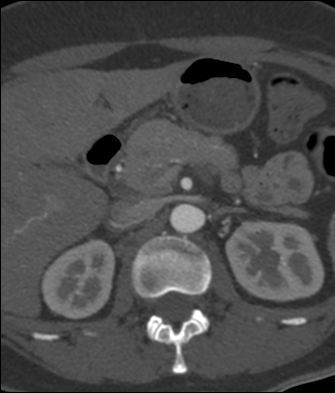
Transverse CT angiogram image through the abdomen.
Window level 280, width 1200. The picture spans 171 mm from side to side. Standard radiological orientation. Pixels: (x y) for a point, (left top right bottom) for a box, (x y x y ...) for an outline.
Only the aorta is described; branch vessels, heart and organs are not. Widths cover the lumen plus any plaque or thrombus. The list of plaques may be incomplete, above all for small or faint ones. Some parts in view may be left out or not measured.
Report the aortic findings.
Abdominal aorta: outline (180 204 189 204 203 213 203 223 195 230 178 231 170 221 170 215)
- finding: unremarkable
- size: measuring 18 by 14 mm